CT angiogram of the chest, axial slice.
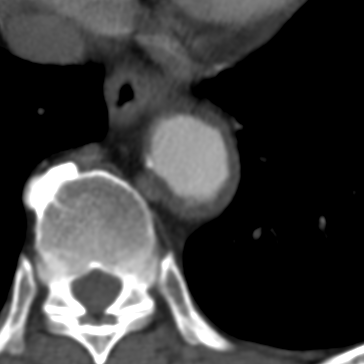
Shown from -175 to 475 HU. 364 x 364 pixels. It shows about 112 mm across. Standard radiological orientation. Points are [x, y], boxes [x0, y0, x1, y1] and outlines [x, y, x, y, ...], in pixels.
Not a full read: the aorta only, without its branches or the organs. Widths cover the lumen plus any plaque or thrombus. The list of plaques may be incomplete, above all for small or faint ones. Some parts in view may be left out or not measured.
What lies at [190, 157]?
Lumen of the descending thoracic aorta.
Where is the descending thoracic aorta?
Outline [173, 109, 201, 111, 217, 120, 233, 138, 237, 182, 233, 192, 214, 209, 186, 211, 175, 206, 144, 164, 144, 138, 149, 127].
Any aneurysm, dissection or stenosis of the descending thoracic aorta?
Not aneurysmal, dissected or narrowed.
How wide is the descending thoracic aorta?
Short axis about 27 mm (oblique cut).
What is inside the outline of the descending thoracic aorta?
Lumen: outline [177, 116, 197, 120, 220, 134, 226, 153, 226, 176, 208, 198, 177, 193, 149, 164, 157, 130, 165, 120]. Non-calcified wall material: [200, 205], around most of the circumference, about 30 HU.